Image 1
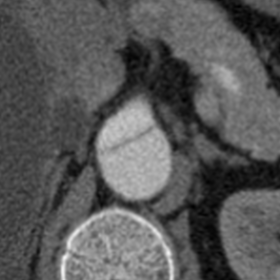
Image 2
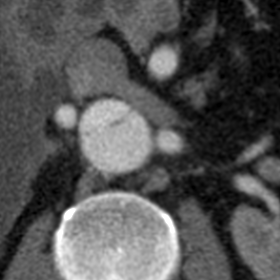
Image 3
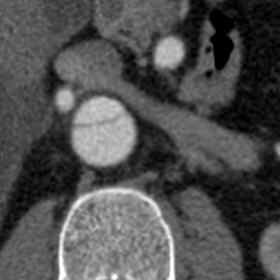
CT angiogram of the aorta, axial stack going downward.
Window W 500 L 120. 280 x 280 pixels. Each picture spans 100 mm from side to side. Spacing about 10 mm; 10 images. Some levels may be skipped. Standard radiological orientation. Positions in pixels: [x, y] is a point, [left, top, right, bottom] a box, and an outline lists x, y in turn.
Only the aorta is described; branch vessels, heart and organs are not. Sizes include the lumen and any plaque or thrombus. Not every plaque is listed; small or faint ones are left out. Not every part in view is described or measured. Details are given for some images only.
Image 2. Abdominal aorta [80, 100, 148, 170]: dissection, with two lumens, about 25 mm across. True lumen: [108, 111], along the right anterior wall. False lumen: [127, 145], along the left posterior wall, about 220 HU.
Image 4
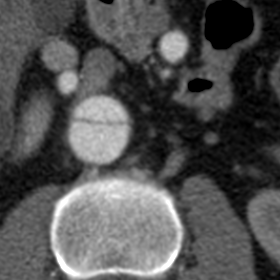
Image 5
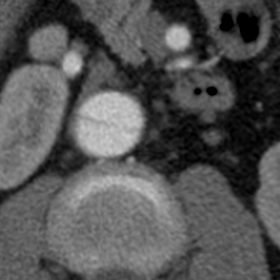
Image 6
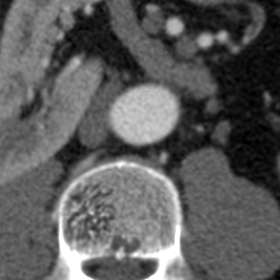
Image 5. Abdominal aorta [76, 92, 141, 155]: dissection, measuring 24 by 23 mm. True lumen: [109, 111], on the anterior side. False lumen: [105, 141], along the posterior wall, near 230 HU.
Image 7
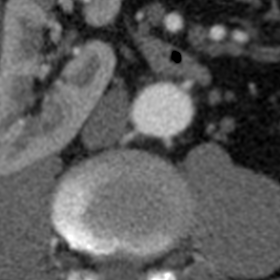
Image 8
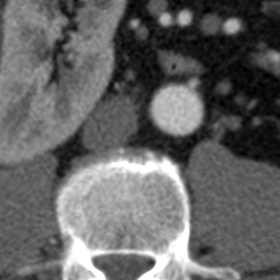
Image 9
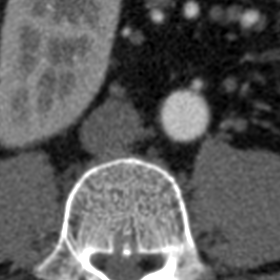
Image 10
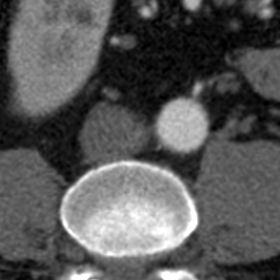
Image 7. Abdominal aorta [132, 85, 190, 134]: not aneurysmal, dissected or narrowed, measuring 21 by 18 mm.
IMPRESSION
Dissection of the abdominal aorta, seen from images 1 to 5, widest on image 1 (short axis about 24 mm).